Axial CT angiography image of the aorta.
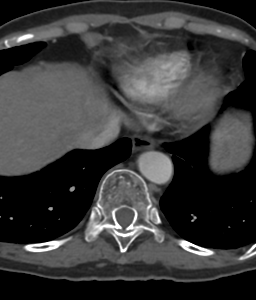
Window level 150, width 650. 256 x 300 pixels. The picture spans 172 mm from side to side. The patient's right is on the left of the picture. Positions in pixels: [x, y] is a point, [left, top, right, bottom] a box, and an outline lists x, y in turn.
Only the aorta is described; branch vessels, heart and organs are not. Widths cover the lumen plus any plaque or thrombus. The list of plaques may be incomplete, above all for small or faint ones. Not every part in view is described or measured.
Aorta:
Aorta [139, 152, 171, 182]: not aneurysmal, dissected or narrowed, 24 x 20 mm.
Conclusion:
No aneurysm, dissection or stenosis here.